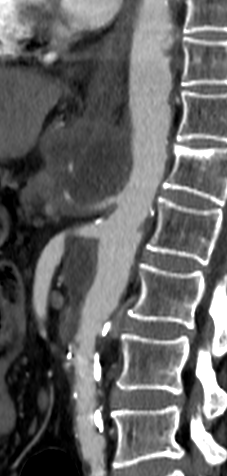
CT angiography of the abdomen, sagittal view.
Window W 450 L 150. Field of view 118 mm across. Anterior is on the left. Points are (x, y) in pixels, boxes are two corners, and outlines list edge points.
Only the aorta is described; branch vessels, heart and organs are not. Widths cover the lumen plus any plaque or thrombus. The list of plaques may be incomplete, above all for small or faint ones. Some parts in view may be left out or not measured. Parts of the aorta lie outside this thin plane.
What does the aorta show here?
Aorta from the descending thoracic part to the abdominal part outline (142, 0) (171, 0) (180, 47) (166, 171) (153, 199) (153, 221) (118, 297) (122, 310) (104, 336) (102, 424) (83, 431) (69, 421) (66, 343) (79, 300) (87, 298) (98, 273) (100, 220) (115, 207) (112, 199) (135, 163) (125, 82): no aneurysm, dissection or stenosis, up to about 25 mm wide on this picture. Lumen: (151, 127). Non-calcified plaque or thrombus: (70, 378); (144, 227); (172, 53). Calcified plaque: (69, 355); (74, 395); (97, 374); (97, 417); (106, 328); (152, 213).